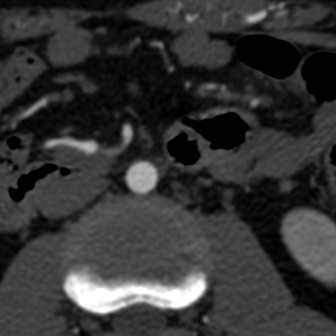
CT angiography of the abdomen, axial slice.
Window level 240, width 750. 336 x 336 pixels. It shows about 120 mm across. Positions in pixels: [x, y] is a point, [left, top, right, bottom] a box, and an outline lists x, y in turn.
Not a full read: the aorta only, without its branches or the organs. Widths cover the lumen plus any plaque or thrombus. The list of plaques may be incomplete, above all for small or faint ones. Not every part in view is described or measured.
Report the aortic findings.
Abdominal aorta [129, 164, 154, 191]: not aneurysmal, dissected or narrowed, 10 x 9 mm.